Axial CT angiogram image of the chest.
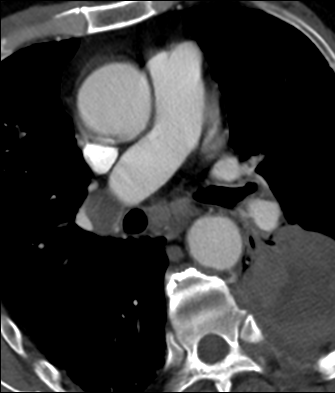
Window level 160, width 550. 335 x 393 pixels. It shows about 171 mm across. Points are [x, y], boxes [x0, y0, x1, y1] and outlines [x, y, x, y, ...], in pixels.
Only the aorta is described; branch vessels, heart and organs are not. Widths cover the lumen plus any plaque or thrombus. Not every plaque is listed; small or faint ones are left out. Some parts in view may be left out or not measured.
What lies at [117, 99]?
Lumen of the ascending aorta.
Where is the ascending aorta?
[79, 64, 150, 138].
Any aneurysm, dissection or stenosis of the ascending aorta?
Slightly wide (borderline), with no dissection or stenosis.
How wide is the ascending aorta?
Measuring 38 by 37 mm.
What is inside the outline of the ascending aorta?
Lumen: about 250 HU.
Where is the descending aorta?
[189, 217, 240, 269].
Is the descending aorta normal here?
No aneurysm, dissection or stenosis.
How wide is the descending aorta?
Measuring 28 by 26 mm.
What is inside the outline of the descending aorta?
Lumen: about 230 HU.